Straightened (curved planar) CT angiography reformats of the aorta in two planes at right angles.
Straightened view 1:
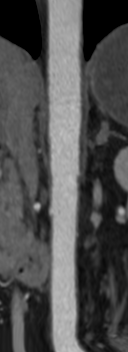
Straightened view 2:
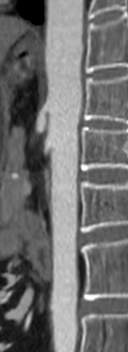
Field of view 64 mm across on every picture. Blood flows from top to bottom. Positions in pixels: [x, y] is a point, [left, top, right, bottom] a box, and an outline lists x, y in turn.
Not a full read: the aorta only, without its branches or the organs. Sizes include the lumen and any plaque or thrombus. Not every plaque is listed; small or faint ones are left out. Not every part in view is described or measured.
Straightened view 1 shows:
Aorta from the descending thoracic part to the abdominal part outline [48, 0, 80, 0, 78, 59, 81, 122, 78, 140, 79, 174, 76, 178, 74, 284, 75, 338, 83, 351, 55, 351, 52, 335, 53, 221, 50, 204, 52, 176, 48, 124]: normal, up to about 16 mm wide on this picture.
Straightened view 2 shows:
Aorta from the descending thoracic part to the abdominal part outline [47, 0, 83, 0, 81, 34, 83, 49, 80, 62, 82, 97, 77, 125, 76, 172, 75, 269, 78, 329, 74, 351, 54, 351, 50, 307, 54, 265, 50, 202, 52, 170, 49, 149, 45, 145, 48, 118, 43, 110, 48, 95, 45, 68]: normal, greatest width here about 18 mm.
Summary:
Normal aorta here.